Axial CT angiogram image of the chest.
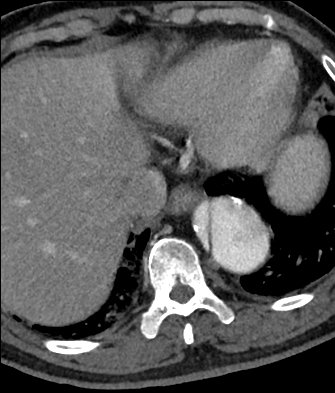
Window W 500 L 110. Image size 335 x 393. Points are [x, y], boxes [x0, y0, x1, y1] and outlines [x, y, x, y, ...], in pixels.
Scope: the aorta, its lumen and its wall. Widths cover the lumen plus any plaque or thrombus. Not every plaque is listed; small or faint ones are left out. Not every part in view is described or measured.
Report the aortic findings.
Descending aorta: outline [220, 197, 240, 199, 254, 211, 269, 233, 268, 253, 258, 265, 245, 273, 242, 271, 237, 273, 212, 262, 210, 260, 210, 252, 203, 246, 202, 241, 193, 228, 193, 212, 195, 209, 204, 200]
- finding: dissected, with a true and a false lumen
- true lumen: outline [204, 200, 207, 200, 209, 204, 208, 250, 199, 239, 197, 235, 198, 227, 193, 222, 193, 212], along the right wall, near 230 HU
- false lumen: outline [220, 197, 227, 199, 232, 197, 238, 204, 242, 201, 254, 211, 269, 233, 268, 253, 258, 265, 245, 273, 242, 271, 237, 273, 222, 265, 215, 264, 215, 261, 211, 260, 213, 256, 211, 250, 210, 202, 212, 199], near 240 HU
- calcified plaque: [196, 228], along the right wall